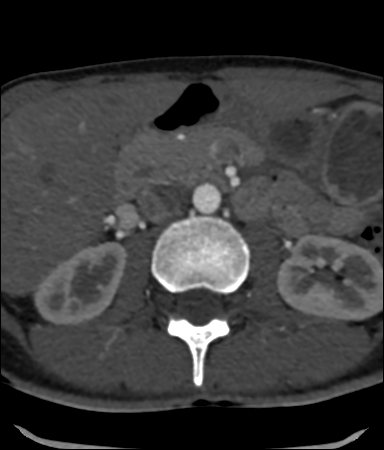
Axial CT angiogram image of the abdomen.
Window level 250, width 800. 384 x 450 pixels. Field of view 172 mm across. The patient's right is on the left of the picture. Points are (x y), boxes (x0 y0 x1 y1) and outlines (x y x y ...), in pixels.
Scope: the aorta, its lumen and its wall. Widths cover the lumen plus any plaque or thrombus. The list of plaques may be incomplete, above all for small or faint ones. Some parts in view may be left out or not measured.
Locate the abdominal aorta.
(194 185 219 212).
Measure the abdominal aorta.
Measuring 13 by 12 mm.
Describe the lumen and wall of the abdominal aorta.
Patent lumen: near 390 HU.
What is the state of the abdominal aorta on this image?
Normal.